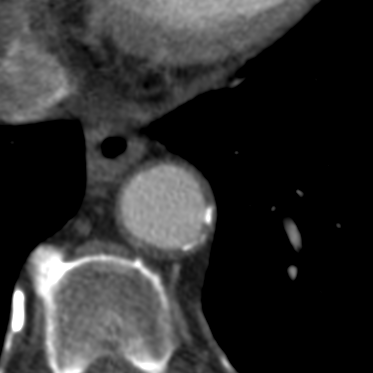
CT angiography of the chest, axial slice.
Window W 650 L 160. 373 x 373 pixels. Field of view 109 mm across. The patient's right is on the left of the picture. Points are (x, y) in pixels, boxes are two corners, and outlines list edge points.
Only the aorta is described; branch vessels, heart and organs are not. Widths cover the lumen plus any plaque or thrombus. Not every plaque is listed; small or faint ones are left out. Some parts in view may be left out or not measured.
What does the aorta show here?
Descending aorta (122, 161)-(213, 254): not aneurysmal, dissected or narrowed, diameter about 27 mm. Contrast-filled lumen: outline (162, 165) (183, 170) (202, 196) (199, 235) (189, 236) (176, 247) (162, 247) (135, 236) (122, 217) (124, 189) (139, 174), about 230 HU. Non-calcified wall material: outline (175, 161) (183, 161) (199, 172) (209, 202) (203, 201) (198, 184) (178, 169), along the left anterior wall. Wall calcification: (208, 217), along the left posterior wall.